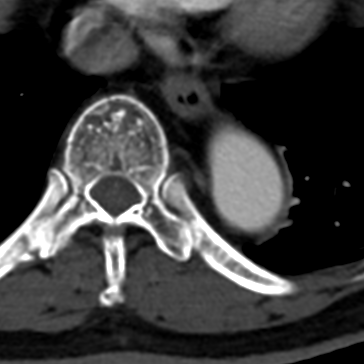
Transverse CT angiography image through the chest.
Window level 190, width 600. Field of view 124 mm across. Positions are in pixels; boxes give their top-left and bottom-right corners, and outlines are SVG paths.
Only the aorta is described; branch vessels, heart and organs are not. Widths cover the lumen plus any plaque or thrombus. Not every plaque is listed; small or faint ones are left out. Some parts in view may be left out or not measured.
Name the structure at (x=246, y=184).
Lumen of the descending thoracic aorta.
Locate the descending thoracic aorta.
x1=213 y1=134 x2=287 y2=227.
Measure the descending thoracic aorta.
About 24 mm wide, cut at a slant.
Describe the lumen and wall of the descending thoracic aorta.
Lumen: near 270 HU.
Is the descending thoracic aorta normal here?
No aneurysm, dissection or stenosis.